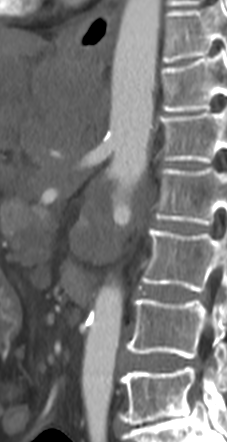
Sagittal CT angiogram reformat of the abdominal aorta.
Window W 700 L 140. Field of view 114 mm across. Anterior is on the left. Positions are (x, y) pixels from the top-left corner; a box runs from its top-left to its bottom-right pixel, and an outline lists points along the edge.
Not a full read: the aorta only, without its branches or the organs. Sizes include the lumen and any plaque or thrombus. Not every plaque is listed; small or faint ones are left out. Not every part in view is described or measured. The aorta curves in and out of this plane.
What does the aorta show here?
Aorta from the descending thoracic part to the abdominal part (104, 0)-(159, 188): no aneurysm, dissection or stenosis, greatest width here about 20 mm. Calcified plaque: (108, 135).
Abdominal aorta (84, 288)-(120, 423): single lumen, without aneurysm or stenosis, greatest width here about 16 mm. Calcified plaque: (89, 320).